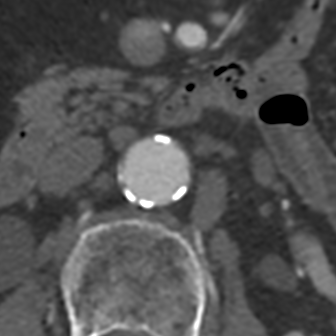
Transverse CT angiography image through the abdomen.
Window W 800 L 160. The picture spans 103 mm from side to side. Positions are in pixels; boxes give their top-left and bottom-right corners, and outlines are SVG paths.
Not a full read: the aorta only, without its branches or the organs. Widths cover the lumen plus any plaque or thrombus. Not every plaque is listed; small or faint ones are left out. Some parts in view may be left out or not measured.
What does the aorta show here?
Abdominal aorta outline M151 134H169L185 152L189 183L187 192L178 201L142 207L131 203L122 191L118 165L133 143Z: no aneurysm, dissection or stenosis, measuring 23 by 22 mm. Contrast-filled lumen: near 290 HU. Wall calcification: (x=146, y=204), along the right posterior wall; (x=165, y=139), on the anterior side; (x=181, y=191), along the left posterior wall.